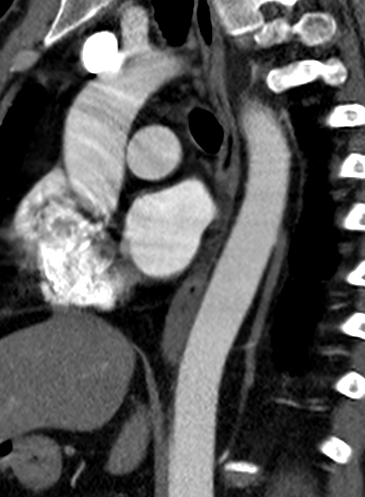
CT angiography, oblique sagittal view along the aortic arch.
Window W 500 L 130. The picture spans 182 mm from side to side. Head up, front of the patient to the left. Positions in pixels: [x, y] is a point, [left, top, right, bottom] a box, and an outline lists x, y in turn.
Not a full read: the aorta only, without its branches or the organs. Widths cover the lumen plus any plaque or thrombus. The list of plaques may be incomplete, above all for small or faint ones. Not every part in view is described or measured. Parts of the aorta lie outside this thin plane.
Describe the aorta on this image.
Aorta from the ascending part to the arch outline [144, 31, 150, 50, 162, 54, 155, 57, 175, 65, 127, 121, 119, 185, 101, 194, 113, 196, 106, 207, 113, 210, 86, 210, 96, 202, 73, 193, 69, 184, 66, 122, 89, 84, 129, 65, 136, 54, 125, 50, 126, 38]: single lumen, without aneurysm or stenosis, greatest width here about 30 mm.
Aorta from the descending thoracic part to the diaphragm outline [252, 109, 270, 117, 286, 147, 283, 207, 274, 240, 224, 355, 216, 383, 211, 496, 169, 496, 180, 369, 199, 311, 247, 198, 253, 162, 248, 137, 248, 114]: normal, greatest width here about 21 mm.